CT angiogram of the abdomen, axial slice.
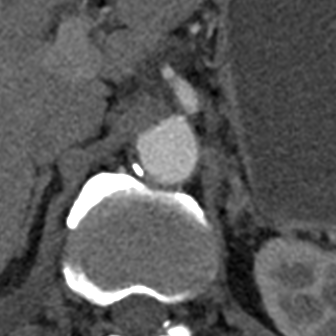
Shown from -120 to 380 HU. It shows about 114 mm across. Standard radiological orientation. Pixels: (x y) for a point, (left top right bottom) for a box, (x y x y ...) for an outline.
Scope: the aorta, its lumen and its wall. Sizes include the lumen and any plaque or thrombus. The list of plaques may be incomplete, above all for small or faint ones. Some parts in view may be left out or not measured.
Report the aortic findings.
Abdominal aorta outline (162 120 170 120 186 130 196 144 192 170 182 180 170 184 154 184 132 172 132 146 136 136): not aneurysmal, dissected or narrowed, about 22 mm across. Non-calcified wall material: (149 178), on the right posterior side, about 110 HU. Wall calcification: (137 169), on the right posterior side.